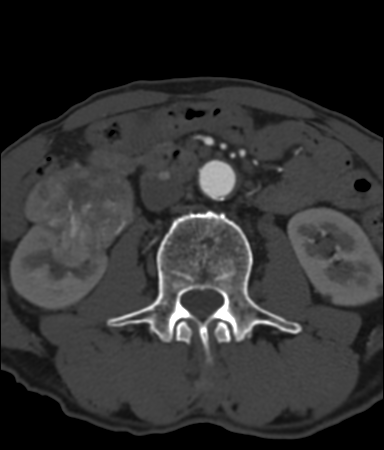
Transverse CT angiogram image through the abdomen.
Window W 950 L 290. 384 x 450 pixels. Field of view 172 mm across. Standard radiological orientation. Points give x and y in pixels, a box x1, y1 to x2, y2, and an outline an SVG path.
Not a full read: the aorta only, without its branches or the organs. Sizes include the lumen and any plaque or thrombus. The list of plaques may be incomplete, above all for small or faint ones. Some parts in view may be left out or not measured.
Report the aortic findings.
Abdominal aorta outline M208 161H226L237 169L240 182L230 197L213 201L204 194L197 182V172Z: no aneurysm, dissection or stenosis, measuring 19 by 18 mm. Patent lumen: outline M208 161H223L231 166L236 180L227 195L206 194L201 189L198 182L199 169Z, about 480 HU.